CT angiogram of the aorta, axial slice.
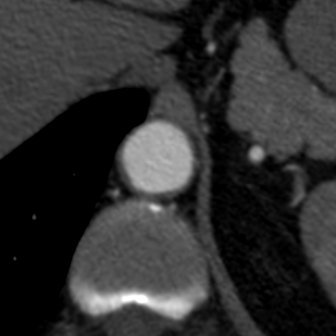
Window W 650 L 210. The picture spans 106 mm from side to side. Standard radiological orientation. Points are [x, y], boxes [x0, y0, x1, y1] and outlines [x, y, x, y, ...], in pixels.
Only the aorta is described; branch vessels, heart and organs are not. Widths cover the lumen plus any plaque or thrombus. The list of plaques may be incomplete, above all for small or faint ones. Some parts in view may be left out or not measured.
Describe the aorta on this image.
Aorta [119, 123, 192, 196]: no aneurysm, dissection or stenosis, about 24 mm across.